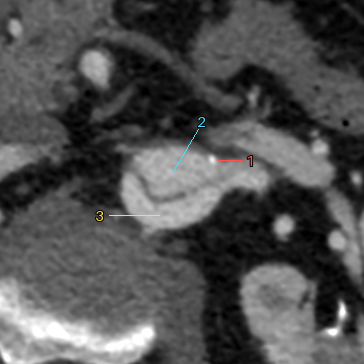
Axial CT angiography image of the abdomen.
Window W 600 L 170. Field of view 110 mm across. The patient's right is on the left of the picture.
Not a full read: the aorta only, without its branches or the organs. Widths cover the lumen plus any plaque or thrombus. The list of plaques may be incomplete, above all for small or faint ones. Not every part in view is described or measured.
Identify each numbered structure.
1. Wall calcification in the abdominal aorta.
2. True lumen of the abdominal aorta.
3. False lumen of the abdominal aorta.
Dissection of the abdominal aorta. Calcified plaque.